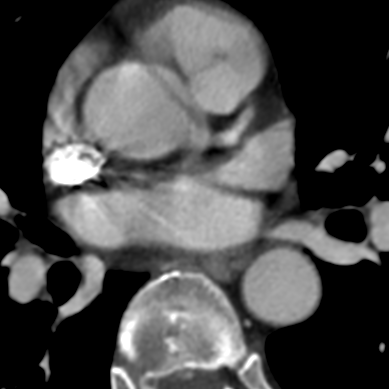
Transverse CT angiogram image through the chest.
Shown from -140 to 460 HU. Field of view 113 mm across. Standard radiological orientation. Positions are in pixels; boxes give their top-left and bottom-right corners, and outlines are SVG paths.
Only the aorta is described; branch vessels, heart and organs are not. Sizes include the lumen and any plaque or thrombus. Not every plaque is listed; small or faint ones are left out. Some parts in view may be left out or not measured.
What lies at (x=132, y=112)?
Contrast-filled lumen of the proximal ascending aorta.
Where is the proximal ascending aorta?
Outline M120 70H152L178 94L185 126L170 143L150 152L124 154L98 145L87 134L82 115L84 92L99 77Z.
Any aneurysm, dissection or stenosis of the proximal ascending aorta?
Single lumen, without aneurysm or stenosis.
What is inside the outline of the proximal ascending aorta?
Contrast-filled lumen: near 240 HU.
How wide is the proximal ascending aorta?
About 25 mm wide, cut at a slant.
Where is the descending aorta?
Outline M269 250L297 252L316 276L313 304L297 320H264L245 298V276L250 266Z.
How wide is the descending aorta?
Diameter about 21 mm.
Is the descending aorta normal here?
Single lumen, without aneurysm or stenosis.
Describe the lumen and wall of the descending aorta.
Contrast-filled lumen: near 240 HU.